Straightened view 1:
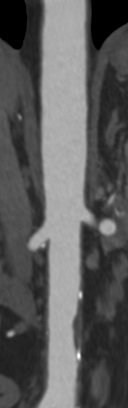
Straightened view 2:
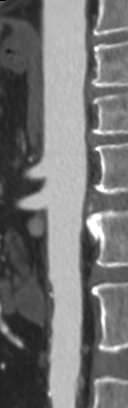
CT angiogram: the aorta straightened along its center line, two perpendicular views.
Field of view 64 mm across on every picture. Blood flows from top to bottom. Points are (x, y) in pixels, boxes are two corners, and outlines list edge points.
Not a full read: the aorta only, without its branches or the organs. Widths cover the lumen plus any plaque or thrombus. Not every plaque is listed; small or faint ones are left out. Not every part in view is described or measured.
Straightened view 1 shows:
Aorta from the descending thoracic part to the abdominal part: (38, 0)-(87, 407)
- finding: no aneurysm, dissection or stenosis
- size: up to about 22 mm wide on this picture
- non-calcified wall material: (77, 329)
- wall calcification: (78, 355); (80, 295)
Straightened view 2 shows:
Aorta from the descending thoracic part to the abdominal part: (40, 0)-(86, 407)
- finding: no aneurysm, dissection or stenosis
- size: greatest width here about 23 mm
- non-calcified wall material: (49, 286); (51, 306)
Conclusion:
No aneurysm, dissection or stenosis here. Atherosclerosis, with calcified and non-calcified wall material.